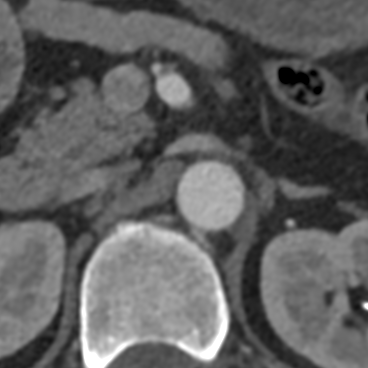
Axial CT angiography image of the aorta.
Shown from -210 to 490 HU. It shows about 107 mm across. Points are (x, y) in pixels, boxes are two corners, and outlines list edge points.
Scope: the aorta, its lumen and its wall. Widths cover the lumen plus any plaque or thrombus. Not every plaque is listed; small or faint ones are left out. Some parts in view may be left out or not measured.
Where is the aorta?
Outline (204, 162) (227, 167) (241, 183) (237, 216) (220, 228) (197, 226) (180, 207) (182, 177).
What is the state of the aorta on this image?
Not aneurysmal, dissected or narrowed.
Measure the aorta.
20 x 18 mm.
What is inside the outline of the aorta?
Lumen: about 260 HU.